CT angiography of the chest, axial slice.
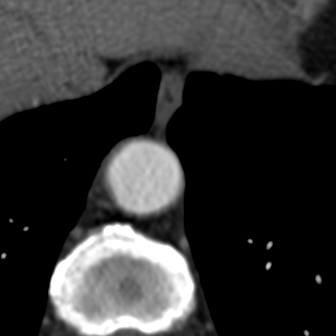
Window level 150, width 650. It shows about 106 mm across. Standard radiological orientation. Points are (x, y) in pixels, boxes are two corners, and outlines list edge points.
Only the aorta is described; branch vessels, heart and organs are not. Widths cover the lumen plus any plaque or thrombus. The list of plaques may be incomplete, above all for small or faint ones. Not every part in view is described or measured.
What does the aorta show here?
Descending thoracic aorta outline (134, 140) (164, 146) (180, 166) (180, 189) (158, 211) (134, 213) (124, 209) (104, 183) (106, 157) (117, 146): no aneurysm, dissection or stenosis, 25 x 23 mm. Patent lumen: about 300 HU.